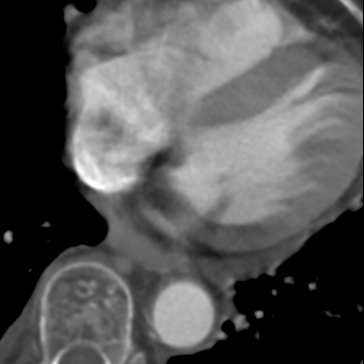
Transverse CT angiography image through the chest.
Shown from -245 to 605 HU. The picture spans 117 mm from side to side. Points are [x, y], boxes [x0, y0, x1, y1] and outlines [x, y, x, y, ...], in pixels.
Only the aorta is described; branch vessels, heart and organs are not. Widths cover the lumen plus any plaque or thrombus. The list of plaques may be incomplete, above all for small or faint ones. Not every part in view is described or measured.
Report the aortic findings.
Descending thoracic aorta: [153, 282, 211, 346]
- finding: single lumen, without aneurysm or stenosis
- size: about 20 mm across